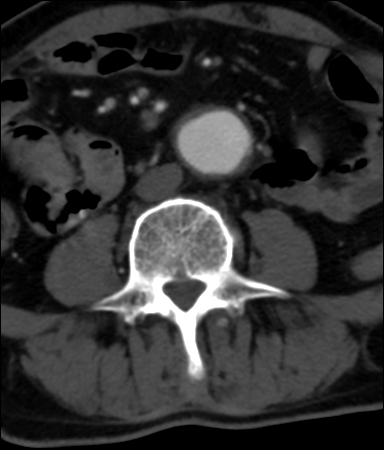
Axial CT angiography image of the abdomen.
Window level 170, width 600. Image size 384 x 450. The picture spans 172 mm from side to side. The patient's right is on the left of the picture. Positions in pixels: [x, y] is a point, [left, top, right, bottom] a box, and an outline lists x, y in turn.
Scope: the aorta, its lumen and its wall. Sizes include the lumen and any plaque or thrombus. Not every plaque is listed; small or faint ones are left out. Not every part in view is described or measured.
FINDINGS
Abdominal aorta [173, 101, 254, 179]: aneurysmal dilatation, diameter about 36 mm. Lumen: outline [218, 111, 225, 111, 240, 121, 248, 134, 248, 146, 230, 170, 202, 171, 183, 156, 179, 148, 179, 135, 183, 126, 192, 120], about 240 HU. Non-calcified plaque or thrombus: outline [207, 101, 219, 102, 238, 110, 251, 126, 254, 146, 249, 146, 249, 134, 242, 122, 225, 110, 211, 111, 192, 119, 182, 126, 177, 136, 177, 144, 174, 144, 174, 128, 180, 116, 188, 108], along the anterior wall; outline [176, 150, 203, 173, 226, 173, 237, 165, 246, 150, 252, 150, 252, 154, 248, 164, 239, 173, 224, 179, 210, 179, 190, 171, 179, 160], along the posterior wall.
Impression:
Aneurysm of the abdominal aorta. Non-calcified plaque or thrombus.